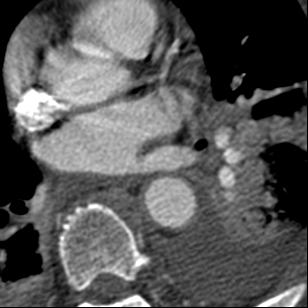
CT angiogram of the chest, axial slice.
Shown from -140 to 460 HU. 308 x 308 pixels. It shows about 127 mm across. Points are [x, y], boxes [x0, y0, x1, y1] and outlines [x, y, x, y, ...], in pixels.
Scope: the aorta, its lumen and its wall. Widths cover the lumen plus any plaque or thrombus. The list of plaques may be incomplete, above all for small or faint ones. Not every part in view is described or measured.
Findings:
Descending thoracic aorta outline [160, 178, 178, 178, 192, 192, 194, 212, 180, 226, 164, 226, 149, 213, 146, 191]: single lumen, without aneurysm or stenosis, 21 x 19 mm.
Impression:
No aneurysm, dissection or stenosis here.